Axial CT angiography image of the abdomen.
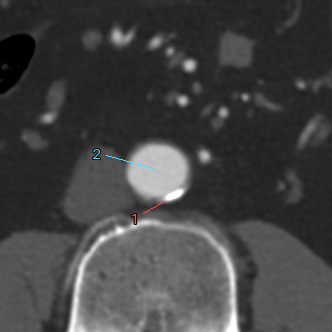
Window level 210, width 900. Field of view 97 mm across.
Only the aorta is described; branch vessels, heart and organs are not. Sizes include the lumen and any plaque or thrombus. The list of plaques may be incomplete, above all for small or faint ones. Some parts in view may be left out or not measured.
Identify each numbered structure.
1. Wall calcification in the abdominal aorta.
2. Patent lumen of the abdominal aorta.
No aneurysm, dissection or stenosis here. Atherosclerosis, with calcified plaque.